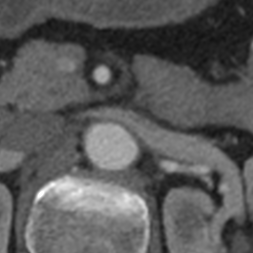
CT angiogram of the abdomen, axial slice.
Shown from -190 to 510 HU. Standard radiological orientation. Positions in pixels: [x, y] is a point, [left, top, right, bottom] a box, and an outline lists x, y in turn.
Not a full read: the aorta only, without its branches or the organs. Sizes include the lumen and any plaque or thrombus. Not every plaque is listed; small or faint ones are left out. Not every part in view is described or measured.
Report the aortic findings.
Abdominal aorta [86, 124, 138, 171]: no aneurysm, dissection or stenosis. Contrast-filled lumen: about 260 HU.